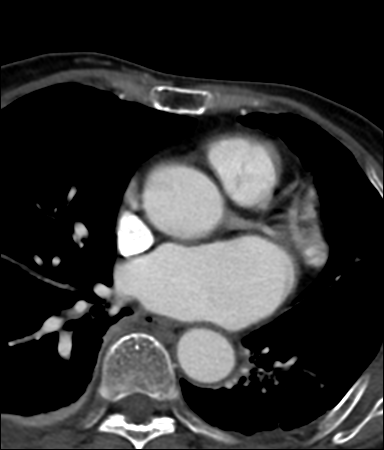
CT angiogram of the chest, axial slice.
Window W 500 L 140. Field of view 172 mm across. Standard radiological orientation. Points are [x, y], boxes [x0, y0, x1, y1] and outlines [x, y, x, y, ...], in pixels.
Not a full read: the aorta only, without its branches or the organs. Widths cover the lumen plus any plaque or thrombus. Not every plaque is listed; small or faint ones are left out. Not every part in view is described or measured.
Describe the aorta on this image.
Descending thoracic aorta [177, 329, 234, 381]: single lumen, without aneurysm or stenosis, 27 x 23 mm.